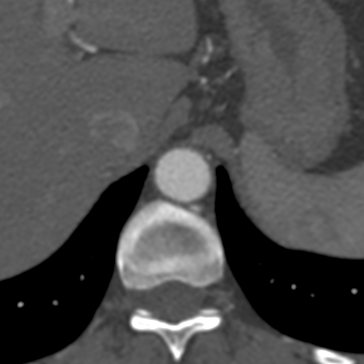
CT angiogram of the aorta, axial slice.
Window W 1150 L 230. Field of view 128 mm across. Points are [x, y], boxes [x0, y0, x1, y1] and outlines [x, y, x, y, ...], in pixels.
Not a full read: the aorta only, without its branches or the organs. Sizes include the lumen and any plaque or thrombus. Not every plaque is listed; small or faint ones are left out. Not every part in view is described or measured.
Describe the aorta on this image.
Aorta: outline [171, 149, 196, 150, 208, 164, 210, 184, 193, 201, 177, 201, 164, 195, 154, 181, 158, 160]
- finding: unremarkable
- size: 20 x 19 mm